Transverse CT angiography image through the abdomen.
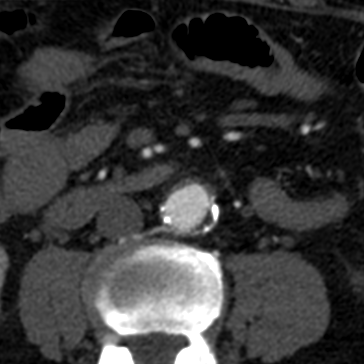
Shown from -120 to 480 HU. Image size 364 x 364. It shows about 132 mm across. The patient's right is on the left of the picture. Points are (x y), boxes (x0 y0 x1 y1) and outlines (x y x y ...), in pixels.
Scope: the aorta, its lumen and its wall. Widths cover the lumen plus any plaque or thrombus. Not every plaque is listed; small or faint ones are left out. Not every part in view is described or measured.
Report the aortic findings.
[{"segment": "abdominal aorta", "location": "(160 178 220 238)", "finding": "non-enhancing wall thickening beside the lumen", "size": "about 22 mm across", "patent lumen": "outline (189 185 202 187 212 203 193 227 182 230 173 221 173 215 165 210 168 198), 50% of the cross-section, near 300 HU", "wall thickening": "outline (184 178 201 179 213 192 209 194 198 184 188 184 168 197 164 195 176 181), along the anterior wall; (187 234), on the posterior side; (206 220), on the left posterior side", "wall calcification": "(163 208), on the right side; (166 219), along the right posterior wall; (206 229), along the left posterior wall; (215 209), along the left wall"}]